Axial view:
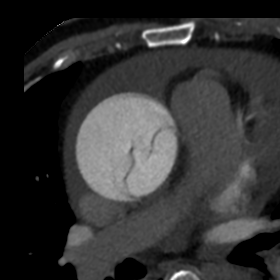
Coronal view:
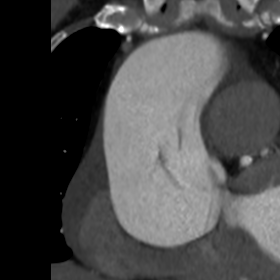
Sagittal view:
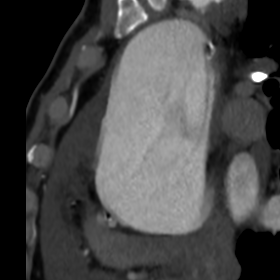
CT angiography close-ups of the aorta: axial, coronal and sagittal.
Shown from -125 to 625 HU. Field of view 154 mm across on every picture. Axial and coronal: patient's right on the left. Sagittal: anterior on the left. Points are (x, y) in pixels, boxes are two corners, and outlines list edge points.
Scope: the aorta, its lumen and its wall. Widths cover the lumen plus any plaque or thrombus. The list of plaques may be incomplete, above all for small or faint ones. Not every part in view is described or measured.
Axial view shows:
Ascending aorta outline (127, 93) (139, 94) (153, 99) (168, 112) (174, 124) (176, 151) (169, 172) (153, 191) (131, 201) (120, 201) (104, 197) (88, 185) (78, 167) (76, 144) (81, 125) (87, 115) (103, 100): dissected and aneurysmal, 60 x 55 mm. True lumen: outline (171, 125) (175, 129) (176, 151) (169, 172) (153, 191) (138, 197) (132, 195) (127, 197) (125, 180) (128, 174) (126, 173) (128, 164) (140, 149) (148, 143) (152, 143) (160, 132), on the left posterior side, about 350 HU. False lumen: outline (127, 93) (139, 94) (159, 103) (172, 118) (172, 124) (160, 131) (153, 140) (140, 148) (131, 158) (124, 175) (126, 199) (120, 201) (104, 197) (88, 185) (78, 167) (76, 144) (81, 125) (87, 115) (103, 100), about 330 HU.
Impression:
Aneurysm with dissection of the ascending aorta. The ascending aorta is involved: Stanford type A.